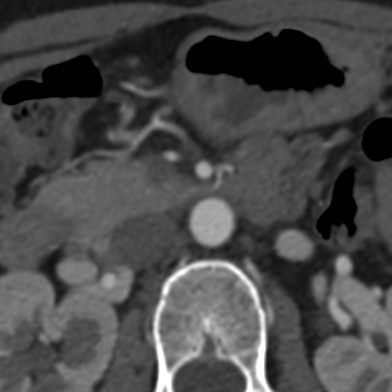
CT angiography of the abdomen, axial slice.
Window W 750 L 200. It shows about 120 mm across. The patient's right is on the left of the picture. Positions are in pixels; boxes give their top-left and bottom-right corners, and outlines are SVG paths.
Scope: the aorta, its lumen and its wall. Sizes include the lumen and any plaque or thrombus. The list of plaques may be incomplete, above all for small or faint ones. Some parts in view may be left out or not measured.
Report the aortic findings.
Abdominal aorta: x1=191 y1=200 x2=232 y2=243
- finding: unremarkable
- size: 14 x 13 mm
- contrast-filled lumen: near 310 HU